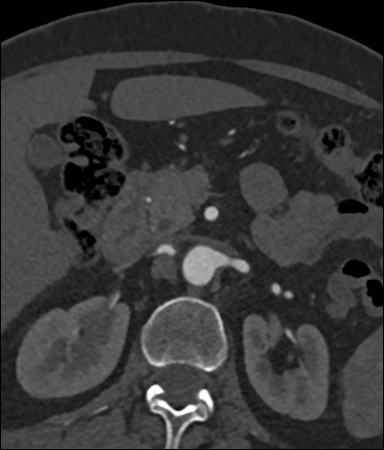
Transverse CT angiogram image through the abdomen.
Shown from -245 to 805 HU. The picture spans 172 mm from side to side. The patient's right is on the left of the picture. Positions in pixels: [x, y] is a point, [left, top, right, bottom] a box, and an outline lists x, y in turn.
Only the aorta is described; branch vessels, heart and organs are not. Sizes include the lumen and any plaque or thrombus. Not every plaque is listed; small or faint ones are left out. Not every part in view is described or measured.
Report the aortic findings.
[{"segment": "abdominal aorta", "location": "[185, 248, 219, 282]", "finding": "not aneurysmal, dissected or narrowed", "size": "17 x 14 mm", "lumen": "about 440 HU"}]